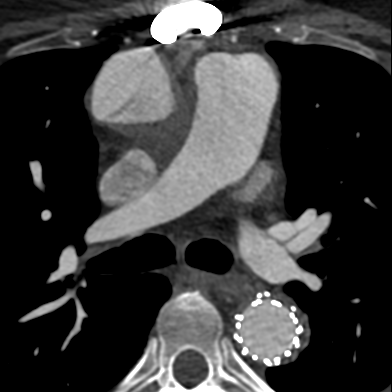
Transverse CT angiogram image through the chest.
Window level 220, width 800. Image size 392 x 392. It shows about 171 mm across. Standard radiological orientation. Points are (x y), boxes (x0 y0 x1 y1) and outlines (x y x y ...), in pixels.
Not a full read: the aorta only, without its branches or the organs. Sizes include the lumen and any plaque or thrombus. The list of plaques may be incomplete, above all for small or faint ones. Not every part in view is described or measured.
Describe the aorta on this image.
Ascending aorta (92 46 172 122): slightly wide (borderline), with no dissection or stenosis, 37 x 33 mm. Contrast-filled lumen: near 320 HU.
Descending thoracic aorta (236 293 308 364): mild dilatation, measuring 32 by 31 mm. Contrast-filled lumen: (267 331). Non-calcified wall material: (294 351), on the left posterior side; (300 314), along the left anterior wall. A stent is in place; its struts show as bright spots around the lumen.